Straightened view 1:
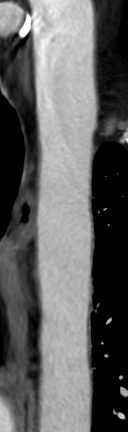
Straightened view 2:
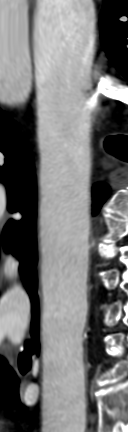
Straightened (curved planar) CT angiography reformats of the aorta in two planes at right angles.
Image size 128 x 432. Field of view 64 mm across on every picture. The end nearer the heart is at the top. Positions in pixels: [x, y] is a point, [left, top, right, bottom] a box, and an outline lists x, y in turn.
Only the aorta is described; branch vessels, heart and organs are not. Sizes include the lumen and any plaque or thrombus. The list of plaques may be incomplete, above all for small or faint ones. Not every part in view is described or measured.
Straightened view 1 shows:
Aorta from the ascending part to the descending thoracic part [29, 0, 96, 431]: not aneurysmal, dissected or narrowed, greatest width here about 30 mm.
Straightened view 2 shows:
Aorta from the ascending part to the descending thoracic part [32, 0, 98, 431]: not aneurysmal, dissected or narrowed, greatest width here about 31 mm.
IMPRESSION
No aneurysm, dissection or stenosis here.